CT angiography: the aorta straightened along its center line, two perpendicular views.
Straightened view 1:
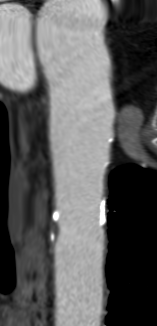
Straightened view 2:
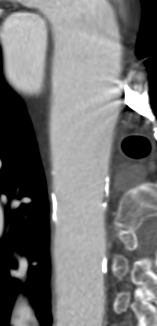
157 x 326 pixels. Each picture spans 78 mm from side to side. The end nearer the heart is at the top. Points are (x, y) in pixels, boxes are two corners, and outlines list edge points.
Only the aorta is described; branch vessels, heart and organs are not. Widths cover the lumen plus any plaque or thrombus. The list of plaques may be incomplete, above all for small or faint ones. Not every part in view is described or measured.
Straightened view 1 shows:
Aorta from the ascending part to the descending thoracic part (37, 0)-(115, 325): no aneurysm, dissection or stenosis, up to about 33 mm wide on this picture. Non-calcified wall material: (56, 228). Wall calcification: (102, 220); (110, 140).
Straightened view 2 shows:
Aorta from the ascending part to the descending thoracic part outline (23, 0) (105, 0) (118, 33) (121, 90) (115, 93) (119, 105) (102, 215) (108, 249) (98, 271) (104, 325) (57, 325) (57, 220) (50, 194) (55, 34) (40, 8): no aneurysm, dissection or stenosis, greatest width here about 33 mm. Wall calcification: (54, 202); (106, 188).
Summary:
No aneurysm, dissection or stenosis here. Atherosclerosis, with calcified plaque and non-calcified plaque or thrombus.